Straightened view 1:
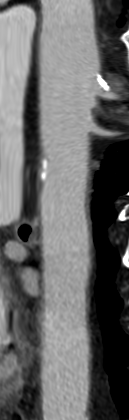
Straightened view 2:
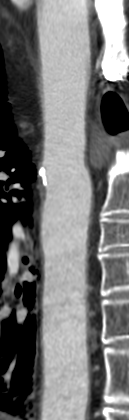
Straightened (curved planar) CT angiography reformats of the aorta in two planes at right angles.
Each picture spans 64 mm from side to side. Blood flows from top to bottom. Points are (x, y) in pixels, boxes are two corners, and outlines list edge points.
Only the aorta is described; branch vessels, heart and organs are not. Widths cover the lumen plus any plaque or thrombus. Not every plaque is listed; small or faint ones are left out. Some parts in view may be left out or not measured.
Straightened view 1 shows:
Aorta from the ascending part to the descending thoracic part (34, 0)-(103, 419): not aneurysmal, dissected or narrowed, greatest width here about 28 mm. Non-calcified wall material: outline (36, 176) (43, 183) (40, 201) (37, 200) (35, 193); outline (87, 174) (92, 176) (91, 214) (88, 216) (92, 219) (91, 223) (86, 222) (84, 210). Wall calcification: (44, 174); (101, 81).
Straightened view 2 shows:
Aorta from the ascending part to the descending thoracic part (35, 0)-(97, 419): single lumen, without aneurysm or stenosis, up to about 26 mm wide on this picture. Non-calcified wall material: (39, 162); (41, 200). Wall calcification: (42, 172).
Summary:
No aneurysm, dissection or stenosis here. Atherosclerosis, with calcified and non-calcified wall material.